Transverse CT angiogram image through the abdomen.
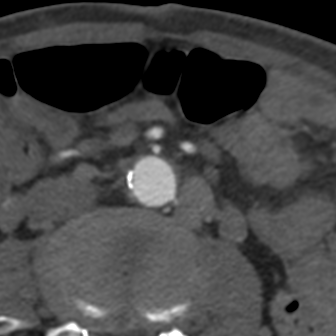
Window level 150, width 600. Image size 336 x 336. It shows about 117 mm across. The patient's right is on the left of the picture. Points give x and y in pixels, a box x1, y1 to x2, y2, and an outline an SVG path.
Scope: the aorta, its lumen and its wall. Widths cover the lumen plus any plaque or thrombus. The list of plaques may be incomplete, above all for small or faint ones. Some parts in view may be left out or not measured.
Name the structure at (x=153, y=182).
Patent lumen of the abdominal aorta.
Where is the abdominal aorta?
x1=127 y1=157 x2=174 y2=204.
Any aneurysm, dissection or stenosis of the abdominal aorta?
Single lumen, without aneurysm or stenosis.
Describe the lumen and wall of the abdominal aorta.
Patent lumen: about 280 HU. Wall calcification: (x=129, y=177), on the right side.
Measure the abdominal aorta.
About 16 mm across.